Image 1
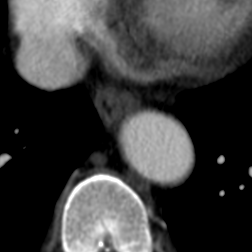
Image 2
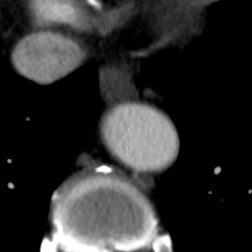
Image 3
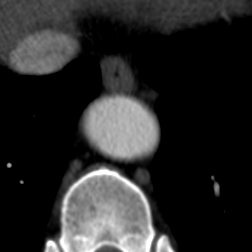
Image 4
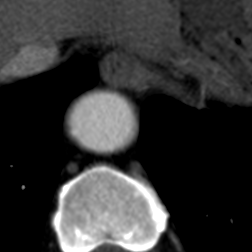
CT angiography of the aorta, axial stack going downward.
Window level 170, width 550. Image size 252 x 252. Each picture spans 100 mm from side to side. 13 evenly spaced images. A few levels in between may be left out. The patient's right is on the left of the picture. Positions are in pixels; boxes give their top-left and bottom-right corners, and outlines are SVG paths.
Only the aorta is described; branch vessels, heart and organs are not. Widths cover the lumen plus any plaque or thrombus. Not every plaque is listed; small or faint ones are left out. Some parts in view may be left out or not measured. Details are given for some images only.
Image 4. Descending thoracic aorta x1=70 y1=92 x2=133 y2=150: not aneurysmal, dissected or narrowed, 26 x 23 mm.
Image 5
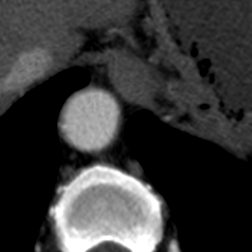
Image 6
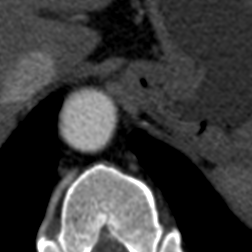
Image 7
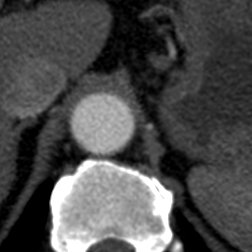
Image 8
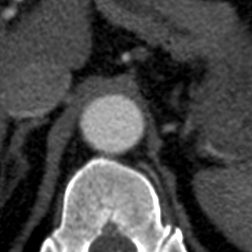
Image 6. Aorta x1=64 y1=91 x2=113 y2=149: not aneurysmal, dissected or narrowed, 24 x 20 mm.
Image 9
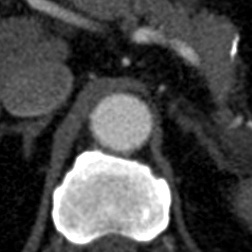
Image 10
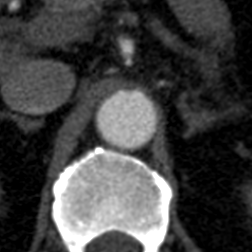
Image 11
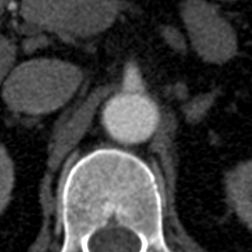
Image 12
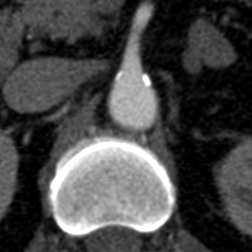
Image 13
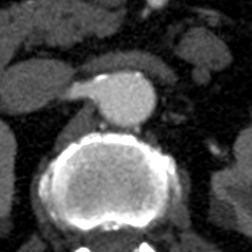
Image 10. Aorta x1=97 y1=91 x2=155 y2=147: single lumen, without aneurysm or stenosis, diameter about 23 mm.
Summary:
No aneurysm, dissection or stenosis on these images. Atherosclerosis, with calcified plaque.